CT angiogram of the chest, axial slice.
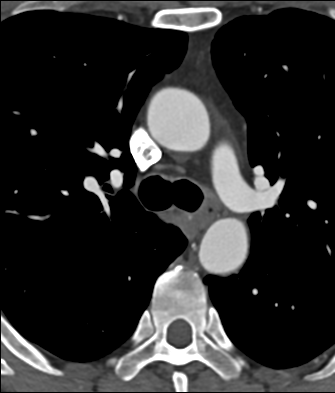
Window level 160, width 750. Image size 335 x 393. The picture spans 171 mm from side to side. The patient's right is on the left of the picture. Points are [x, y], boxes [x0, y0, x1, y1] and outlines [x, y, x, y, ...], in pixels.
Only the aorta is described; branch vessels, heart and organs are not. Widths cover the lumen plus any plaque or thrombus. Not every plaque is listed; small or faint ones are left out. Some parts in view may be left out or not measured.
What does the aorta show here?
[{"segment": "ascending aorta", "location": "[148, 88, 209, 151]", "finding": "single lumen, without aneurysm or stenosis", "size": "about 33 mm across"},
{"segment": "descending aorta", "location": "[199, 219, 247, 273]", "finding": "not aneurysmal, dissected or narrowed", "size": "about 24 mm wide, cut at a slant"}]